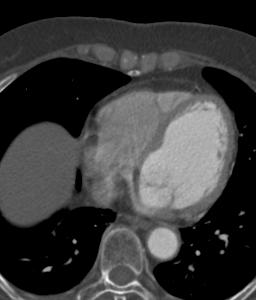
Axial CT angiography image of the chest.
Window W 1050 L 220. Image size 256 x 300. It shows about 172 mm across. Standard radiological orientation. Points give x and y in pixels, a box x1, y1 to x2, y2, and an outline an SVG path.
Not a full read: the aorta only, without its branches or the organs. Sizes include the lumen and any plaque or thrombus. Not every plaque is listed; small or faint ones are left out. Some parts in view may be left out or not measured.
Aorta:
Descending aorta x1=146 y1=227 x2=178 y2=259: not aneurysmal, dissected or narrowed, diameter about 22 mm.
Conclusion:
No aneurysm, dissection or stenosis here.